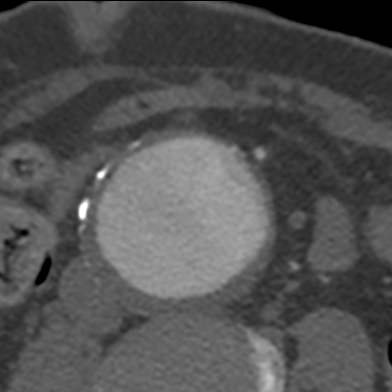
Axial CT angiography image of the abdomen.
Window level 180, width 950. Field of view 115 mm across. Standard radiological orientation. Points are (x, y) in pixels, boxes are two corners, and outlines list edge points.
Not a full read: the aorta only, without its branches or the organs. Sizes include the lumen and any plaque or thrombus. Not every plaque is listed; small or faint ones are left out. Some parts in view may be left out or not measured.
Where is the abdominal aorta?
(81, 132)-(272, 314).
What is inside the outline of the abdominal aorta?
Lumen: outline (192, 136) (224, 144) (239, 162) (247, 165) (264, 198) (267, 238) (256, 256) (221, 289) (202, 296) (159, 298) (131, 286) (104, 259) (95, 229) (97, 204) (113, 174) (128, 157) (166, 139). Non-calcified wall material: outline (102, 181) (106, 184) (96, 204) (96, 243) (103, 259) (131, 287) (159, 299) (202, 297) (221, 290) (265, 245) (268, 248) (263, 263) (232, 296) (191, 314) (159, 314) (125, 305) (102, 289) (81, 249) (83, 222) (90, 204) (88, 194), on the right posterior side; outline (124, 152) (127, 157) (112, 179) (106, 179) (105, 166), on the right anterior side; outline (242, 152) (258, 167) (267, 193) (261, 192) (248, 165) (238, 160), on the left anterior side.
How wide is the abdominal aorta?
58 x 53 mm.
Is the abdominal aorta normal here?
Aneurysm.